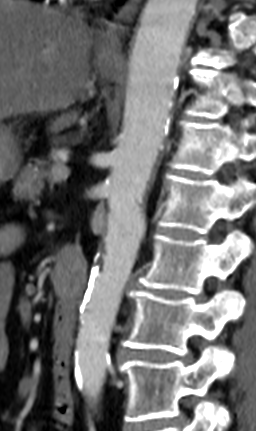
Sagittal CT angiography reformat of the abdominal aorta.
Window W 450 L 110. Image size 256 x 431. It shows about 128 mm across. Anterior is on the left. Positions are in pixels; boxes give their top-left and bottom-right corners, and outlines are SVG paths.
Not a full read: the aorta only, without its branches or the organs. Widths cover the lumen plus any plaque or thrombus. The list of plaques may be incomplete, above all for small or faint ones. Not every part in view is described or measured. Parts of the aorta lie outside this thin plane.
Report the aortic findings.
Aorta from the descending thoracic part to the abdominal part outline M150 0H203L180 51L175 104L144 203V230L110 329L109 370L90 395L74 366L79 316L107 234L110 207L103 192L113 170L109 158L122 134L130 56Z: single lumen, without aneurysm or stenosis, up to about 25 mm wide on this picture. Non-calcified plaque or thrombus: (x=100, y=261); (x=101, y=247); outline M150 176L154 180L146 196L144 205L147 209L143 213L140 205Z. Calcified plaque: (x=78, y=377); (x=87, y=296); (x=97, y=255); (x=107, y=182); (x=166, y=129); (x=176, y=82).